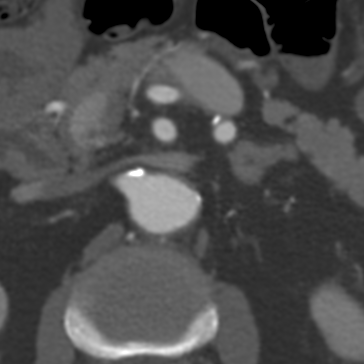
Axial CT angiogram image of the abdomen.
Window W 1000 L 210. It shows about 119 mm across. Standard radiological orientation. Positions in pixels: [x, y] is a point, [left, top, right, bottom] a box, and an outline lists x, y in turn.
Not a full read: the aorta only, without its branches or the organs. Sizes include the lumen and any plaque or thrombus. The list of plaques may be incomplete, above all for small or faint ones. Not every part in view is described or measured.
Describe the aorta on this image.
[{"segment": "abdominal aorta", "location": "[127, 167, 201, 234]", "finding": "not aneurysmal, dissected or narrowed", "size": "short axis about 20 mm (oblique cut)", "lumen": "about 380 HU", "wall calcification": "[137, 173], on the right anterior side"}]